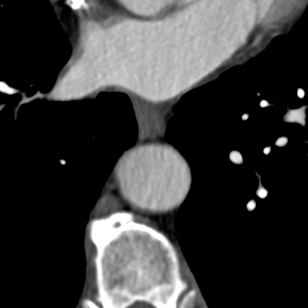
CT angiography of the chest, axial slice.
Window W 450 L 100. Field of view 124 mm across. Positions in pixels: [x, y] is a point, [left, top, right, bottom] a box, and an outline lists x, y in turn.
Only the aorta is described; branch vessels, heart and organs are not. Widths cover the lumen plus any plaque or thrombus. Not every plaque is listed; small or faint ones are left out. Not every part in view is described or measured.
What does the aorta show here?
Descending aorta [117, 145, 189, 209]: no aneurysm, dissection or stenosis, 30 x 26 mm.